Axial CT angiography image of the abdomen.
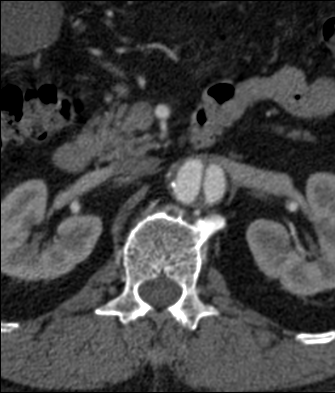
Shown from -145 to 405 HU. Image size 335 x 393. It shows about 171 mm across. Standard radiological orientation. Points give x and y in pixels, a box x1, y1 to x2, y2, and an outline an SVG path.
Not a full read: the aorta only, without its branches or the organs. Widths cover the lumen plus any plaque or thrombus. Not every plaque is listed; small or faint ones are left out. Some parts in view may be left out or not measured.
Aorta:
Abdominal aorta x1=168 y1=160 x2=223 y2=205: dissection, with two lumens, 30 x 24 mm. True lumen: outline M189 160H199L201 163V179L197 194L191 201L183 202L174 191L178 188L177 182L185 169L183 166Z, on the right side. False lumen: (x=214, y=184), on the left side, near 220 HU. Non-calcified wall material: outline M200 187L203 188L205 202L191 205L190 202L198 194Z, on the posterior side; (x=205, y=166), on the left anterior side.
Summary:
Dissection of the abdominal aorta.